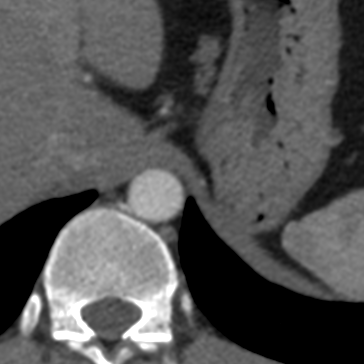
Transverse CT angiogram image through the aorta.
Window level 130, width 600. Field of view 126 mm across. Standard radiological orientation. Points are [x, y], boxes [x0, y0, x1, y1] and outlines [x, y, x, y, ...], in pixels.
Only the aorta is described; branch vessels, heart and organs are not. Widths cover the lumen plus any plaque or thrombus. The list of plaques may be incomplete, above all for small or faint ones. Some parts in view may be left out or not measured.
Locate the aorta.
[131, 171, 180, 218].
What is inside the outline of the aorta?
Contrast-filled lumen: about 230 HU.
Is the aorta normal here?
Normal.
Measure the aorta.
About 17 mm across.